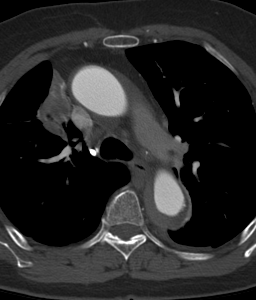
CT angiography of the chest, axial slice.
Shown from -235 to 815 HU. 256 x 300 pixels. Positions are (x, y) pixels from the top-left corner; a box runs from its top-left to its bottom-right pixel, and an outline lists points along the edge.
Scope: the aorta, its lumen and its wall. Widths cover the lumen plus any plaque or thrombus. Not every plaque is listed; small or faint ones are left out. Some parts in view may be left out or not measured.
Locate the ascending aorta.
Outline (90, 66) (95, 66) (106, 70) (119, 83) (125, 98) (125, 105) (121, 113) (116, 115) (97, 113) (85, 106) (75, 97) (72, 91) (73, 80) (78, 72).
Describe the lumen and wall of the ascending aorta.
Lumen: about 500 HU.
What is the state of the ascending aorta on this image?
No dissection or stenosis seen.
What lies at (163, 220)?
Wall thickening in the descending thoracic aorta.
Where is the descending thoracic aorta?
Outline (158, 171) (166, 171) (170, 173) (175, 181) (183, 188) (187, 198) (187, 214) (183, 221) (173, 228) (163, 228) (155, 224) (150, 218) (145, 207) (145, 191) (148, 181) (150, 177).
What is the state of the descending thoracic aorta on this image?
Non-enhancing wall thickening beside the lumen.
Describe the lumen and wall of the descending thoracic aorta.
Lumen: outline (160, 172) (167, 173) (174, 180) (183, 196) (182, 205) (175, 214) (167, 214) (162, 212) (156, 205) (154, 189) (156, 178), on the anterior side, taking 50% of the vessel's area, about 470 HU. Wall thickening: outline (154, 173) (157, 173) (153, 186) (153, 197) (157, 209) (162, 213) (172, 216) (178, 212) (183, 212) (185, 208) (187, 208) (187, 214) (183, 221) (173, 228) (163, 228) (155, 224) (150, 218) (145, 207) (146, 187) (150, 177), along the right posterior wall, near 80 HU.